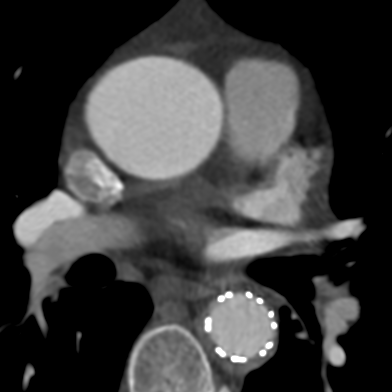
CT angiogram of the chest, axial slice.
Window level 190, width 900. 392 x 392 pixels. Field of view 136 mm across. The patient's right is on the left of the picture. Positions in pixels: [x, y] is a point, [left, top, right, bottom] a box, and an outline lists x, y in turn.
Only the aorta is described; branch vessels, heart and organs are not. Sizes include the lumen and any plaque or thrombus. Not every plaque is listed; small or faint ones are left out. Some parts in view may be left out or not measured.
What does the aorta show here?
Proximal ascending aorta: [88, 58, 222, 179]
- finding: mild dilatation
- size: diameter about 44 mm
- contrast-filled lumen: about 360 HU
Descending thoracic aorta: [212, 294, 273, 356]
- finding: no aneurysm, dissection or stenosis
- size: 23 x 21 mm
A stent is in place; its struts show as bright spots around the lumen.